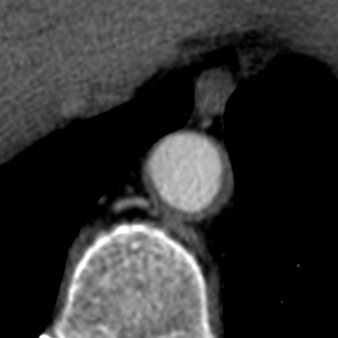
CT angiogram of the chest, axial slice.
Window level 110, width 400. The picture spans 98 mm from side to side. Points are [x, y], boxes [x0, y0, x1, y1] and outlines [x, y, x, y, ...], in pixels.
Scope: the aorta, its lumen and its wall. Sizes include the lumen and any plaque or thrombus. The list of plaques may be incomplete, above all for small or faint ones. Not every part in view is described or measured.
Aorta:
Descending aorta [143, 133, 230, 217]: not aneurysmal, dissected or narrowed, about 25 mm across. Contrast-filled lumen: outline [176, 133, 203, 135, 221, 157, 221, 186, 198, 214, 186, 213, 162, 201, 148, 173, 148, 159], about 190 HU. Non-calcified wall material: outline [145, 173, 161, 201, 183, 211, 184, 217, 162, 215, 148, 201, 143, 191], along the right posterior wall; outline [225, 170, 230, 173, 230, 191, 225, 201, 214, 207, 212, 198, 222, 186], on the left side.
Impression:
No aneurysm, dissection or stenosis here. Atherosclerosis, with non-calcified plaque or thrombus.